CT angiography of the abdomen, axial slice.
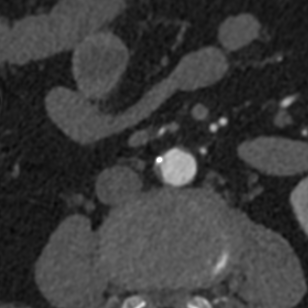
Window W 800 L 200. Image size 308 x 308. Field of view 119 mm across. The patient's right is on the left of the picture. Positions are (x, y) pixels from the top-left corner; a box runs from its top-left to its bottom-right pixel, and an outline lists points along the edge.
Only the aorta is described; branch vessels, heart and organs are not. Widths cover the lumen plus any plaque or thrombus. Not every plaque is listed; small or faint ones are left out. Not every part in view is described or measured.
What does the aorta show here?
Abdominal aorta (158, 150)-(195, 184): no aneurysm, dissection or stenosis, about 14 mm across. Wall calcification: (159, 160), along the right wall.